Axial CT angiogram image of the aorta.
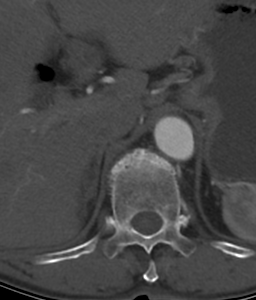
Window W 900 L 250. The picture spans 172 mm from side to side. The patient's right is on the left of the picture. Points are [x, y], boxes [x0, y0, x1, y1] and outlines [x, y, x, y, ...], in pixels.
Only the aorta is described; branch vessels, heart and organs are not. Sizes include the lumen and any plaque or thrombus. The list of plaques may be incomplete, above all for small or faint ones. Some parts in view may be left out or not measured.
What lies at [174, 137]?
Lumen of the aorta.
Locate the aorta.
[154, 116, 193, 160].
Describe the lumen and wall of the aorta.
Lumen: near 330 HU.
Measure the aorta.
Short axis about 25 mm (oblique cut).
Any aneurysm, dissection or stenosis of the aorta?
Not aneurysmal, dissected or narrowed.